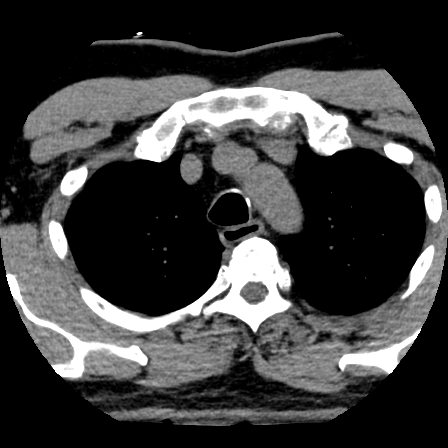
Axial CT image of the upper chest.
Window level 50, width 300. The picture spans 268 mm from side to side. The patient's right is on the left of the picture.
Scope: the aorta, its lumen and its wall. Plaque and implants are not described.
In view: aortic arch.
Conclusion:
No intravenous contrast. The aortic blood measures about 50 HU. No significant aortic disease.